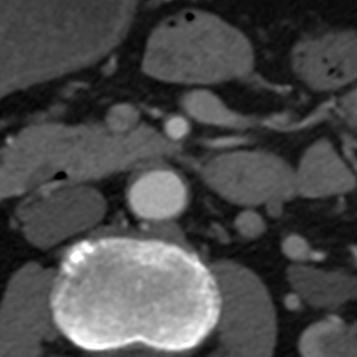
Transverse CT angiography image through the abdomen.
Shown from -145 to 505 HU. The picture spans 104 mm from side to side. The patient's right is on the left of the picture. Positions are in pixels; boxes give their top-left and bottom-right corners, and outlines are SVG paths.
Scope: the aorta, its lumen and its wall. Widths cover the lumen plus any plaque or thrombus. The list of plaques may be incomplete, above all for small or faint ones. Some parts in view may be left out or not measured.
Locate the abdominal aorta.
x1=127 y1=161 x2=188 y2=227.
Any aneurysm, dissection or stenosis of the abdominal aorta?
Not aneurysmal, dissected or narrowed.
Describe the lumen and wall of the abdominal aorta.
Lumen: (x=157, y=195). Non-calcified wall material: (x=157, y=222), on the posterior side; outline M150 161H165L171 169L149 171L129 183L134 170Z, along the anterior wall.
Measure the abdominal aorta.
19 x 18 mm.